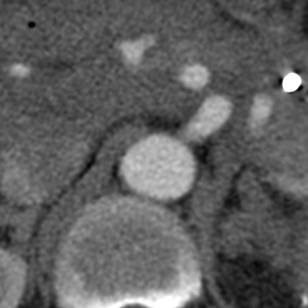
Transverse CT angiogram image through the aorta.
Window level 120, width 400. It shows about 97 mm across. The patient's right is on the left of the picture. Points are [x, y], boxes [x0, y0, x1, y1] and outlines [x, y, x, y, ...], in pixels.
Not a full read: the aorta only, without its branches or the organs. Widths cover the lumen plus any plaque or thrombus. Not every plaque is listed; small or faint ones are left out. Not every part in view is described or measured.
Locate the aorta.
[120, 134, 195, 198].
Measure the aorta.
Measuring 24 by 21 mm.
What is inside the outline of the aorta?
Lumen: about 200 HU.
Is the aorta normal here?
Not aneurysmal, dissected or narrowed.